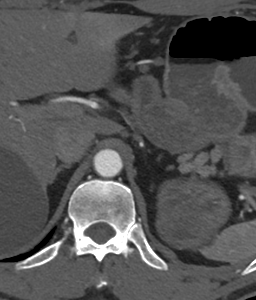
Transverse CT angiography image through the aorta.
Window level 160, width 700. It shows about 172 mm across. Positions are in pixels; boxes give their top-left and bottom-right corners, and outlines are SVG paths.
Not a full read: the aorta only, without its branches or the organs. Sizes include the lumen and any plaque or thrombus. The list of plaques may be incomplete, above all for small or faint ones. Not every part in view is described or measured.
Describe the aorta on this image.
Aorta x1=94 y1=149 x2=121 y2=176: not aneurysmal, dissected or narrowed, 19 x 19 mm.